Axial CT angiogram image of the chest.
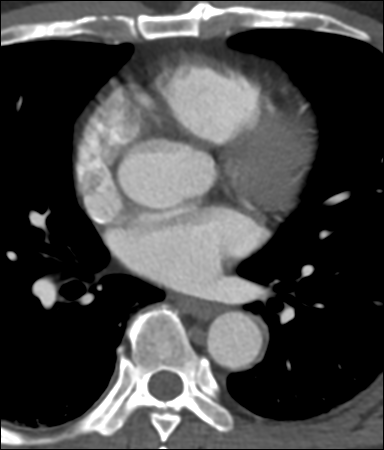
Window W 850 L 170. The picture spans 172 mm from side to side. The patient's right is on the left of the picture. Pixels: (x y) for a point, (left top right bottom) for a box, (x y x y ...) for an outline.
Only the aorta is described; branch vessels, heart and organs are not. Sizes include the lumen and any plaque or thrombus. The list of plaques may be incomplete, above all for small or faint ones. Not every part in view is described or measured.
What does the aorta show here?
Descending aorta (209 312 260 366): no aneurysm, dissection or stenosis, measuring 25 by 23 mm. Contrast-filled lumen: about 320 HU.